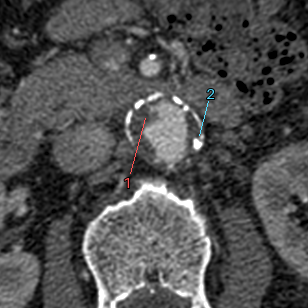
Axial CT angiography image of the abdomen.
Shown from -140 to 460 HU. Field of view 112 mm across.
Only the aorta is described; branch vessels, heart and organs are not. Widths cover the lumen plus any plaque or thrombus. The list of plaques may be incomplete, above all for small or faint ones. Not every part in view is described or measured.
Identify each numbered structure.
1. Non-calcified wall material in the abdominal aorta.
2. Calcified plaque in the abdominal aorta.
Stenosis of the abdominal aorta. Calcified plaque.